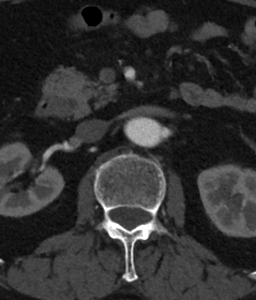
Axial CT angiography image of the abdomen.
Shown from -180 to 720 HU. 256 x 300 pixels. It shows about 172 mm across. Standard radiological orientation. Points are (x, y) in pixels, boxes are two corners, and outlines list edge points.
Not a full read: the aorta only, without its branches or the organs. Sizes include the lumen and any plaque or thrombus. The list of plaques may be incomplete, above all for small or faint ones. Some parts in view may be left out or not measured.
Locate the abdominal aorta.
(125, 118)-(168, 146).
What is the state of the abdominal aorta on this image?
No aneurysm, dissection or stenosis.
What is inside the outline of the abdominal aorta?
Patent lumen: about 420 HU.
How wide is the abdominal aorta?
Short axis about 18 mm (oblique cut).